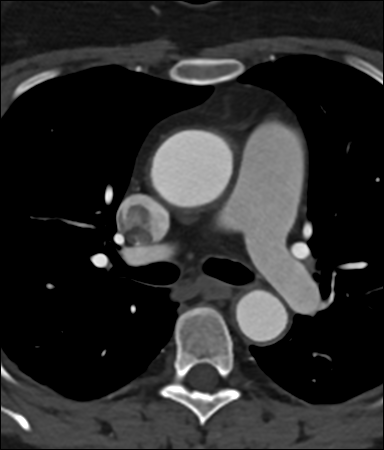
CT angiogram of the chest, axial slice.
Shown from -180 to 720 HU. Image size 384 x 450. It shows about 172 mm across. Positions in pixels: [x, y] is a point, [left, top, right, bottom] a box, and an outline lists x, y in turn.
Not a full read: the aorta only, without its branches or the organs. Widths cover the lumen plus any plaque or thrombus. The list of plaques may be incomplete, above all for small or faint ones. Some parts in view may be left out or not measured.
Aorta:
Ascending aorta [152, 131, 231, 206]: borderline calibre; not dissected or narrowed, 37 x 34 mm. Lumen: about 440 HU.
Descending thoracic aorta [237, 291, 285, 341]: unremarkable, diameter about 22 mm.
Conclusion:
Borderline calibre of the ascending aorta.